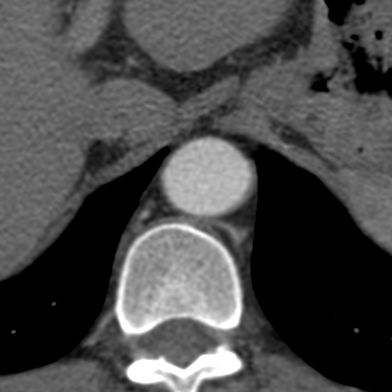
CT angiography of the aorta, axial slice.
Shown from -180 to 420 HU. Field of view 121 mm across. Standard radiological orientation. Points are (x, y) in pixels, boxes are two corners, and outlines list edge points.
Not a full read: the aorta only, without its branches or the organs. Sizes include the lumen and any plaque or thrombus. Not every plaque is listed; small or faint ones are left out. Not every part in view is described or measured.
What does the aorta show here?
Aorta (170, 139)-(250, 214): no aneurysm, dissection or stenosis, 26 x 24 mm.